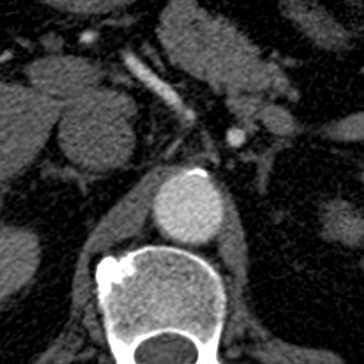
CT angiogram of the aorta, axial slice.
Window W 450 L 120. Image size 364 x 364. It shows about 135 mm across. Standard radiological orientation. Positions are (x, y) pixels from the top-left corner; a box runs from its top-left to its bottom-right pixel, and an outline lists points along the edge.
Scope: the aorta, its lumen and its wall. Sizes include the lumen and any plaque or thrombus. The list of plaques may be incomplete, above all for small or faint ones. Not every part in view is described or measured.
Findings:
Aorta (154, 169)-(222, 241): wider than usual, 27 x 25 mm. Calcified plaque: (201, 172), on the anterior side.
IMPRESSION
Mild dilatation of the aorta. Atherosclerosis, with calcified plaque.